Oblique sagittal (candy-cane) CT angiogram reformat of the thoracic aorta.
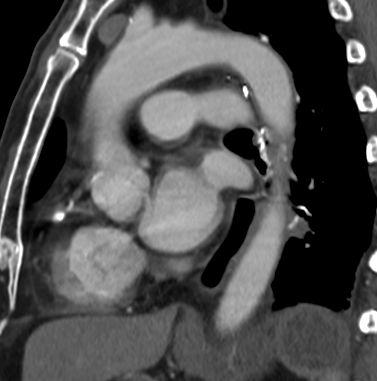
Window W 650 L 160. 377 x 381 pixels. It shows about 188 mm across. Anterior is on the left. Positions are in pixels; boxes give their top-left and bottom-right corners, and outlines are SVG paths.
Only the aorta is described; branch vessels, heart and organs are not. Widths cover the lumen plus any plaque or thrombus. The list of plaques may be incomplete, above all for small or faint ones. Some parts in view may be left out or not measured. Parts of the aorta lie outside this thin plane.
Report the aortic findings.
Aorta from the ascending part to the descending thoracic part x1=81 y1=26 x2=298 y2=327: not aneurysmal, dissected or narrowed, up to about 27 mm wide on this picture. Lumen: outline M138 26L154 31H202L255 41L283 67L290 94L288 127L276 128L262 110L248 79L226 60L195 65L159 80L125 100L105 123L100 112L102 96L98 90H92L93 82L127 30Z; outline M272 208L278 210L283 217V222L278 234L276 255L271 269L255 303L248 312L238 322L226 325L220 318L223 301L226 299L228 289L241 261L248 253L264 219Z. Non-calcified wall material: outline M264 124H272L278 131L294 125L293 209L290 220L285 223L279 207L272 206L250 247L244 250L248 237L259 223L262 196L273 195L265 189L264 165L270 164L266 142L270 136L266 134Z; outline M282 227L289 229L290 235L287 245L279 250V234Z. Wall calcification: (x=262, y=145).